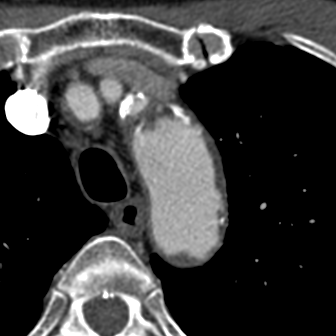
Transverse CT angiogram image through the upper chest.
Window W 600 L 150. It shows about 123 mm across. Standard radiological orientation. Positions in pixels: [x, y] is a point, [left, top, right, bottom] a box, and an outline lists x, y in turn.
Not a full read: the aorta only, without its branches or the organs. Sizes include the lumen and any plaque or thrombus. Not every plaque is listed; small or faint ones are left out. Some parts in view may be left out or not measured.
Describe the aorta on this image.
Aortic arch [121, 92, 224, 264]: not aneurysmal, dissected or narrowed, cut lengthwise, about 27 mm wide. Contrast-filled lumen: outline [159, 119, 176, 119, 192, 128, 200, 128, 198, 136, 202, 138, 211, 159, 213, 187, 218, 192, 220, 207, 215, 212, 218, 219, 217, 241, 203, 257, 190, 255, 183, 249, 167, 253, 155, 239, 152, 198, 135, 157, 134, 135, 160, 128], near 240 HU. Non-calcified wall material: outline [159, 108, 171, 108, 174, 117, 159, 118, 152, 131, 143, 131, 144, 118]; outline [181, 251, 203, 261, 179, 264, 167, 257]; [217, 183]. Wall calcification: [125, 105]; [177, 112].